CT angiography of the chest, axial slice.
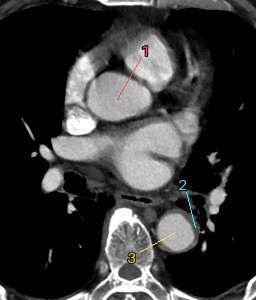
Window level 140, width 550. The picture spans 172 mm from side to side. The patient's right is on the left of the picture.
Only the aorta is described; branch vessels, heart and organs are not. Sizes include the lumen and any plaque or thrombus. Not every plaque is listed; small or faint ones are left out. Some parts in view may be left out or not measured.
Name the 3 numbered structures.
1. Patent lumen of the proximal ascending aorta.
2. Non-calcified wall material in the descending aorta.
3. Patent lumen of the descending aorta.
No aneurysm, dissection or stenosis here. Atherosclerosis, with non-calcified plaque or thrombus.